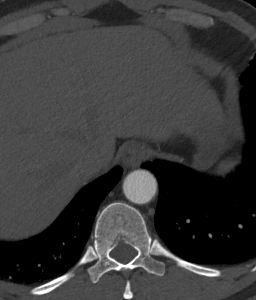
Axial CT angiogram image of the aorta.
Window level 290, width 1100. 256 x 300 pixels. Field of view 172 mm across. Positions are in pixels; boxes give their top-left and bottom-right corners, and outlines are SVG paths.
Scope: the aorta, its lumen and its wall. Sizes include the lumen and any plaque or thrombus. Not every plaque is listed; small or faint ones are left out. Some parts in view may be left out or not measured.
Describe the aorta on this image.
[{"segment": "aorta", "location": "x1=123 y1=170 x2=155 y2=203", "finding": "single lumen, without aneurysm or stenosis", "size": "measuring 23 by 22 mm"}]